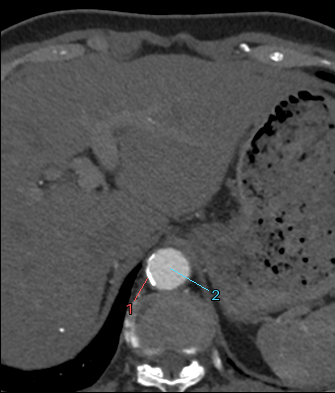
Transverse CT angiography image through the aorta.
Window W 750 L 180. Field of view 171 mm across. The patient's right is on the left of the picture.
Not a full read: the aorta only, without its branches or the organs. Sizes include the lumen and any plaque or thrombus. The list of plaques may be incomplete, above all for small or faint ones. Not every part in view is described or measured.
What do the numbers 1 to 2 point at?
1. Calcified plaque in the aorta.
2. Patent lumen of the aorta.
No aneurysm, dissection or stenosis here. Atherosclerosis, with aortic wall calcification.